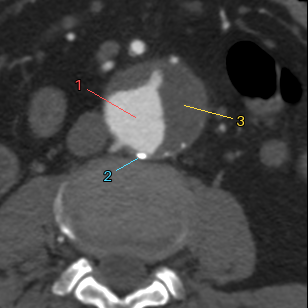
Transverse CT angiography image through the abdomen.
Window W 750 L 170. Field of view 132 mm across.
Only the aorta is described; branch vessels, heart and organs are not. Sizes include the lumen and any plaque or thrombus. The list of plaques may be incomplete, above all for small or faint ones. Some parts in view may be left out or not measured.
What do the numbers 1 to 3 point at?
1. Patent lumen of the abdominal aorta.
2. Calcified plaque in the abdominal aorta.
3. Non-calcified plaque or thrombus in the abdominal aorta.
Aneurysm of the abdominal aorta. Calcified plaque and non-calcified plaque or thrombus.